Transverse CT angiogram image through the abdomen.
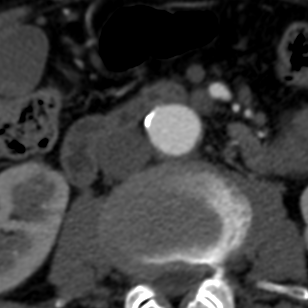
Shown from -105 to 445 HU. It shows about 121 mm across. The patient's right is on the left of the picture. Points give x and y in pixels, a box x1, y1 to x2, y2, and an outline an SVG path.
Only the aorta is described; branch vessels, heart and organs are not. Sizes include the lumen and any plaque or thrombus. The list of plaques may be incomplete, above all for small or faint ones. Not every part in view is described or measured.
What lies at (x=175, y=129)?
Patent lumen of the abdominal aorta.
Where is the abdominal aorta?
Outline M169 104L189 108L199 120V135L194 145L180 154H169L159 149L145 130V116L155 106Z.
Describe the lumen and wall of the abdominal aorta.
Patent lumen: about 270 HU. Calcified plaque: (x=147, y=120), on the right side.
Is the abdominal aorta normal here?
No aneurysm, dissection or stenosis.
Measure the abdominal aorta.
Diameter about 21 mm.